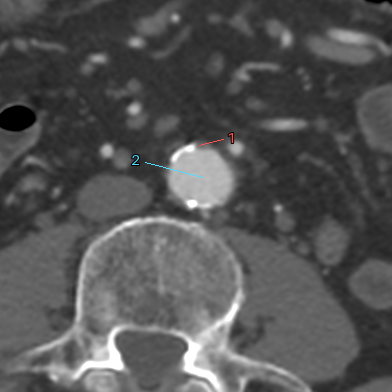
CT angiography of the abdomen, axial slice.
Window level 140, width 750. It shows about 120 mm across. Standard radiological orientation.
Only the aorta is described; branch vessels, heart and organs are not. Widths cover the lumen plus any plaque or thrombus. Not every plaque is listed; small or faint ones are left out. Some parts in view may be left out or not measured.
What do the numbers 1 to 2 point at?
1. Wall calcification in the abdominal aorta.
2. Contrast-filled lumen of the abdominal aorta.
No aneurysm, dissection or stenosis here. Atherosclerosis, with aortic wall calcification.